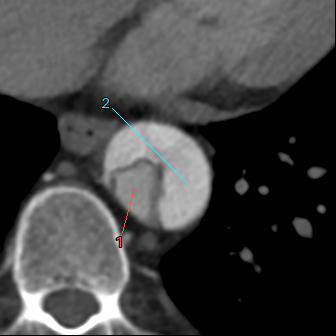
Axial CT angiogram image of the chest.
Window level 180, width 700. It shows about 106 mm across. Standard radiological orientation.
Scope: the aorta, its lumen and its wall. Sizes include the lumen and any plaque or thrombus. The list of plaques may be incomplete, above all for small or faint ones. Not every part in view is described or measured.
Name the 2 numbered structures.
1. True lumen of the descending thoracic aorta.
2. False lumen of the descending thoracic aorta.
Dissection of the descending thoracic aorta.